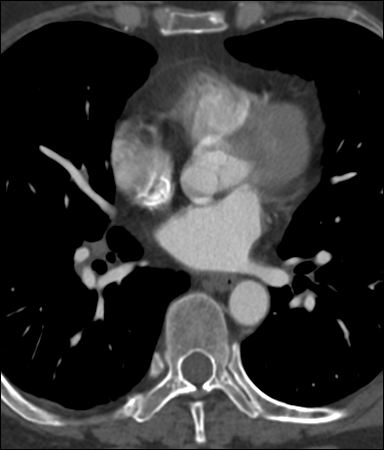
Transverse CT angiography image through the chest.
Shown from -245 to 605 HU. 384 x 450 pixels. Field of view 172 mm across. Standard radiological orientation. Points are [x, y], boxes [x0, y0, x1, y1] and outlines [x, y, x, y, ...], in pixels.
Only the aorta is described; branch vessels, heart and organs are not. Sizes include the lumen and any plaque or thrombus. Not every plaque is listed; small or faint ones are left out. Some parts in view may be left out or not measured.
Aorta:
Descending thoracic aorta [230, 281, 267, 324]: no aneurysm, dissection or stenosis, 20 x 17 mm.
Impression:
No aneurysm, dissection or stenosis here.